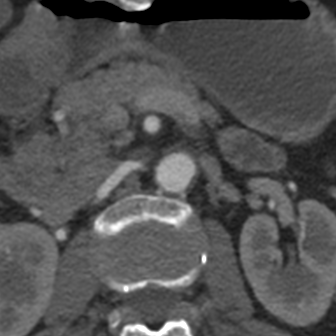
Transverse CT angiogram image through the abdomen.
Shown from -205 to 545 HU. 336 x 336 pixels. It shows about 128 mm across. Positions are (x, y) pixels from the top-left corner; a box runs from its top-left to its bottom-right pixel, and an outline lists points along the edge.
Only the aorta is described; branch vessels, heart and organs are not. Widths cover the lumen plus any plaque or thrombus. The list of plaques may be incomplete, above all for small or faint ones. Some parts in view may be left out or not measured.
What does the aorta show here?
Abdominal aorta (156, 154)-(194, 190): single lumen, without aneurysm or stenosis, diameter about 14 mm. Contrast-filled lumen: about 280 HU.